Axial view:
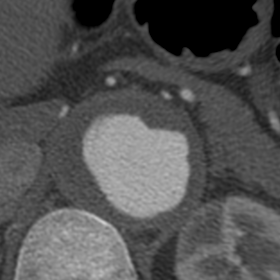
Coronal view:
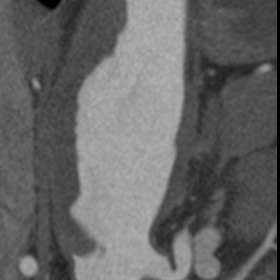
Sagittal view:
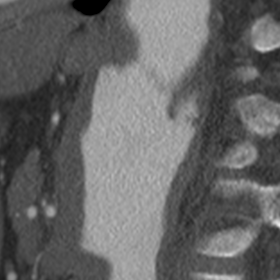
CT angiogram close-ups of the aorta: axial, coronal and sagittal.
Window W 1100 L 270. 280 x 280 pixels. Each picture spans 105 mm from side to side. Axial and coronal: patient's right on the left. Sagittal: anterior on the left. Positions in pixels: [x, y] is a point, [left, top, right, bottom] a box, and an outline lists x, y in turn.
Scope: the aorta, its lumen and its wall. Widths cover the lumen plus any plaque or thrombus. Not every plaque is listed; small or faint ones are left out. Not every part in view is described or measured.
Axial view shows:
Aorta [63, 93, 198, 227]: aneurysmal dilatation, measuring 52 by 47 mm. Lumen: outline [100, 115, 130, 115, 146, 126, 178, 133, 185, 138, 188, 172, 184, 194, 168, 211, 135, 216, 121, 211, 107, 199, 107, 194, 100, 189, 97, 176, 85, 161, 83, 148, 89, 126]. Non-calcified plaque or thrombus: [78, 170], around most of the circumference.
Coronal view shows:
Aorta from the diaphragm to the abdominal part [52, 0, 191, 279]: aneurysmal, greatest width here about 50 mm. Lumen: [124, 204]. Non-calcified plaque or thrombus: [104, 27]; [181, 140].
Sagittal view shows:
Aorta from the diaphragm to the abdominal part [56, 0, 216, 279]: aneurysmal, greatest width here about 46 mm. Lumen: [127, 221]. Non-calcified plaque or thrombus: [72, 225]; [121, 46].
Impression:
Aneurysm of the aorta. Non-calcified plaque or thrombus.